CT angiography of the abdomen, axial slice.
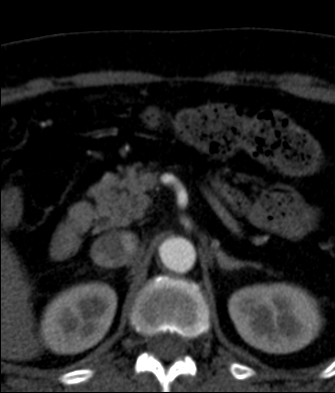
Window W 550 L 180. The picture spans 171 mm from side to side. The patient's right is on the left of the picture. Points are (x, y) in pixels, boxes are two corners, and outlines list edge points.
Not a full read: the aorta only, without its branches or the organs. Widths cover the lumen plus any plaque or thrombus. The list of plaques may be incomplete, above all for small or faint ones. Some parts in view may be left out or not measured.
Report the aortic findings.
Abdominal aorta: outline (169, 236) (181, 237) (193, 246) (194, 260) (184, 271) (165, 269) (157, 259) (159, 247)
- finding: not aneurysmal, dissected or narrowed
- size: 20 x 18 mm
- lumen: near 290 HU